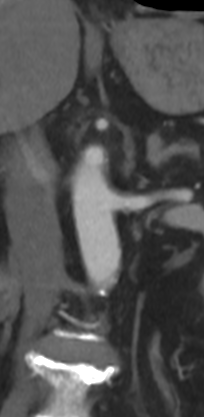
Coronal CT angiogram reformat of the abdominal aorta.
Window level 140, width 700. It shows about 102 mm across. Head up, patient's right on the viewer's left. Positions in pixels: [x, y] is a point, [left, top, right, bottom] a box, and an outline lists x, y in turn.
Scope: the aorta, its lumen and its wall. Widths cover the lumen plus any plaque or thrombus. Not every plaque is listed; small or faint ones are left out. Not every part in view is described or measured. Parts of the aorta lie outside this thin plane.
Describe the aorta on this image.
Abdominal aorta [74, 151, 119, 283]: no aneurysm, dissection or stenosis, up to about 20 mm wide on this picture. Non-calcified wall material: outline [100, 166, 107, 167, 108, 185, 101, 175].